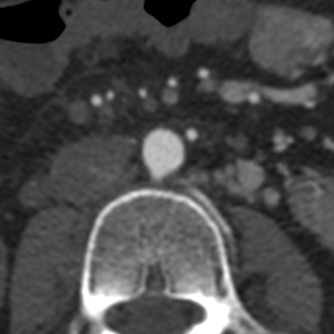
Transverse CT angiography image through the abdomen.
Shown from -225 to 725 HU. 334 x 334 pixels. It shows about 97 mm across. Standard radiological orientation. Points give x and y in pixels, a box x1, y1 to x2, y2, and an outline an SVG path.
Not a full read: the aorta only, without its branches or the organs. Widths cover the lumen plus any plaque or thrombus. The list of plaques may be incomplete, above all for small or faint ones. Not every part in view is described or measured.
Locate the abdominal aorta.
x1=147 y1=132 x2=180 y2=170.
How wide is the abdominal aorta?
Measuring 12 by 10 mm.
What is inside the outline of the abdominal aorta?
Patent lumen: about 460 HU.
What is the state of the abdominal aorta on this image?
Unremarkable.